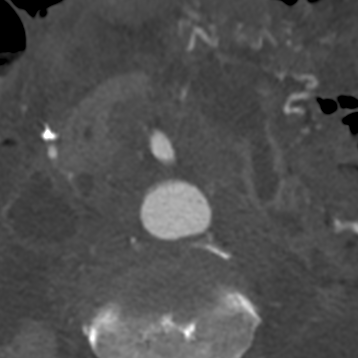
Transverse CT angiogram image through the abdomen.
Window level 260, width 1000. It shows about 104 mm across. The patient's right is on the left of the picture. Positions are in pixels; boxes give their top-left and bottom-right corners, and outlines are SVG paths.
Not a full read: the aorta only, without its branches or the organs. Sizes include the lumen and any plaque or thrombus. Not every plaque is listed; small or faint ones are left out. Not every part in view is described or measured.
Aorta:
Abdominal aorta x1=142 y1=182 x2=208 y2=238: no aneurysm, dissection or stenosis, 20 x 17 mm.
Summary:
No aneurysm, dissection or stenosis here.